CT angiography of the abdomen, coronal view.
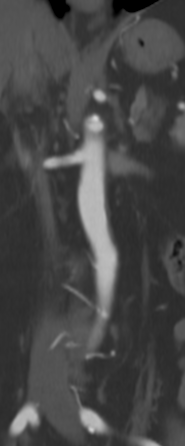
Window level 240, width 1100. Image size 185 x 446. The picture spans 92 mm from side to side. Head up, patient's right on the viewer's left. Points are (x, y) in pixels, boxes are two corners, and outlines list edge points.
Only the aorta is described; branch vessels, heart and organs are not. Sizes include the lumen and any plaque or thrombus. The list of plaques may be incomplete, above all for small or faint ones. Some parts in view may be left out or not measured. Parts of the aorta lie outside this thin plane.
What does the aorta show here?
Abdominal aorta: outline (86, 119) (101, 127) (99, 135) (103, 141) (105, 167) (103, 187) (117, 254) (105, 320) (99, 320) (95, 254) (83, 228) (78, 205)
- finding: single lumen, without aneurysm or stenosis
- size: only partly in this plane
- non-calcified plaque or thrombus: (112, 233)